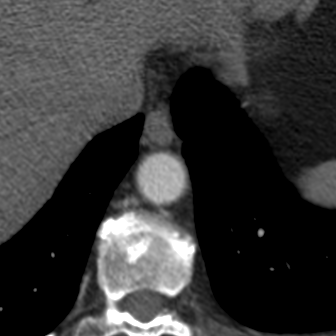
CT angiography of the aorta, axial slice.
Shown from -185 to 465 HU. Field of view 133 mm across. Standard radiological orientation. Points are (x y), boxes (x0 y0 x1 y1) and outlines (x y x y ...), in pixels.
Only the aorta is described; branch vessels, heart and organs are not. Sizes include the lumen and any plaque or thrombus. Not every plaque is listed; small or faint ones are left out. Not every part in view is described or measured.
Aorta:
Aorta outline (153 150 172 151 186 165 186 189 172 203 148 203 134 188 134 166 145 153): no aneurysm, dissection or stenosis, 22 x 22 mm. Contrast-filled lumen: outline (160 153 179 162 184 172 184 186 174 199 155 203 141 191 138 173 148 157). Non-calcified wall material: (136 170), along the right wall.
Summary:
No aneurysm, dissection or stenosis here. Atherosclerosis, with non-calcified plaque or thrombus.